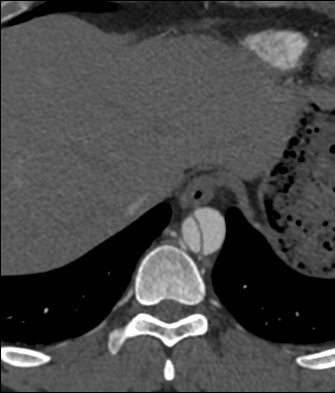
Transverse CT angiogram image through the aorta.
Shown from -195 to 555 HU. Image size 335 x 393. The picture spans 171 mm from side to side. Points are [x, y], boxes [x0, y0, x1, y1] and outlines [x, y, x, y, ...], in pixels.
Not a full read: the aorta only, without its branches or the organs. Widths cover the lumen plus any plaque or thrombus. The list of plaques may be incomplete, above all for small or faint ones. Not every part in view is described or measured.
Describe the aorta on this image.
Aorta: outline [199, 208, 210, 208, 223, 219, 222, 240, 209, 253, 195, 252, 184, 248, 177, 237, 177, 232, 183, 223]
- finding: dissection, with two lumens
- size: measuring 25 by 22 mm
- true lumen: outline [189, 217, 195, 222, 199, 233, 197, 252, 193, 251, 183, 238, 182, 225], along the right wall, near 290 HU
- false lumen: [212, 227], along the left wall, near 290 HU